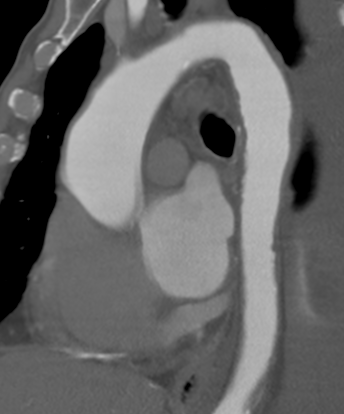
CT angiography, oblique sagittal view along the aortic arch.
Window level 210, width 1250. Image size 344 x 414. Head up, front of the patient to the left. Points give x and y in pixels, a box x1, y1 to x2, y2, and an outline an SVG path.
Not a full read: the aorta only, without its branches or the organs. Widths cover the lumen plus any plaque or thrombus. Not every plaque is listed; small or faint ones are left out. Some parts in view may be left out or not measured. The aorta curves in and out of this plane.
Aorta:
Aorta from the ascending part to the descending thoracic part x1=60 y1=20 x2=291 y2=413: no dissection or stenosis seen.
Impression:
No dissection or stenosis here.